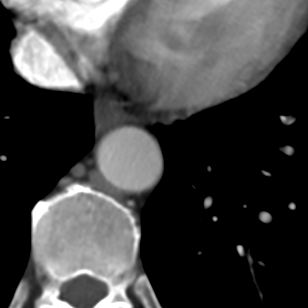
CT angiography of the aorta, axial slice.
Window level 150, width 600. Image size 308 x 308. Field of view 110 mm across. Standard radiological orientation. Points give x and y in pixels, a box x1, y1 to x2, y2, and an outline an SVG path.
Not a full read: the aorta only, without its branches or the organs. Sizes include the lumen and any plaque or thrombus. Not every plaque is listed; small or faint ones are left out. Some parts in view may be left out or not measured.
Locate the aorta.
x1=100 y1=129 x2=157 y2=188.
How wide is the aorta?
Diameter about 21 mm.
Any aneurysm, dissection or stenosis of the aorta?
Not aneurysmal, dissected or narrowed.
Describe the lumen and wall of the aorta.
Patent lumen: about 230 HU.